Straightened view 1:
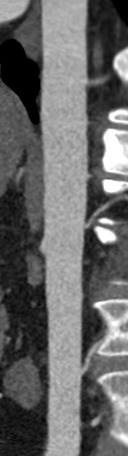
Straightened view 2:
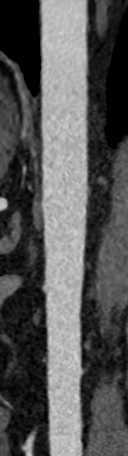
Straightened (curved planar) CT angiography reformats of the aorta in two planes at right angles.
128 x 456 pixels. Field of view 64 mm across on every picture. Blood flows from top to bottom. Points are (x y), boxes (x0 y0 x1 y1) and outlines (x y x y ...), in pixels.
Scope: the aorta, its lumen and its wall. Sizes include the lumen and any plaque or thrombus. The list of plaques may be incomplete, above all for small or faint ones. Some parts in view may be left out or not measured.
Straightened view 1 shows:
Aorta from the descending thoracic part to the abdominal part (41 0 88 455): unremarkable, up to about 22 mm wide on this picture.
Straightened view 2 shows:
Aorta from the descending thoracic part to the abdominal part (42 0 86 455): unremarkable, greatest width here about 22 mm.
Summary:
Normal aorta here.